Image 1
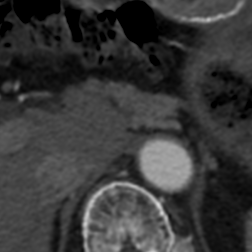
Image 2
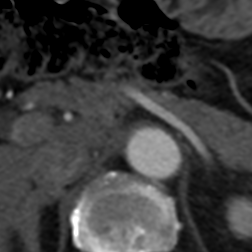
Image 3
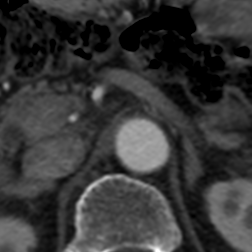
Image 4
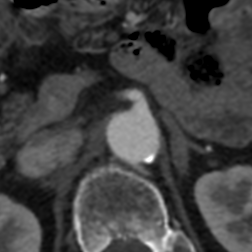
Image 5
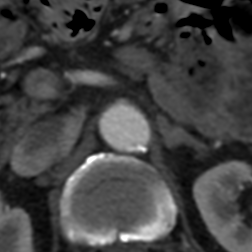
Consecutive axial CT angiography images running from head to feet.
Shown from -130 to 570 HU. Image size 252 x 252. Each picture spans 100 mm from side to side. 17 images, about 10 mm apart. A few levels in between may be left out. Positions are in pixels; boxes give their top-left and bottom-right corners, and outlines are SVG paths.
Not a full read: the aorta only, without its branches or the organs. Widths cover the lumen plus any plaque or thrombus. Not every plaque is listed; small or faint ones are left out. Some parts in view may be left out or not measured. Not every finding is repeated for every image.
Image 3. Abdominal aorta x1=116 y1=119 x2=167 y2=171: no aneurysm, dissection or stenosis, 22 x 20 mm.
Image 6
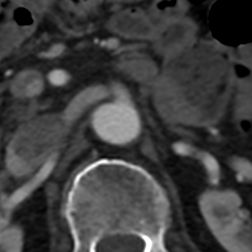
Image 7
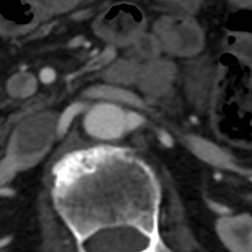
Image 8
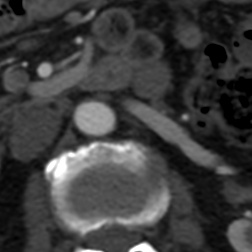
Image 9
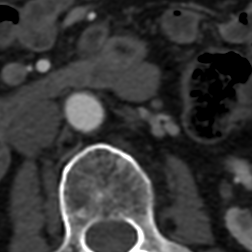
Image 7. Abdominal aorta x1=85 y1=102 x2=135 y2=139: single lumen, without aneurysm or stenosis, short axis about 14 mm (oblique cut).
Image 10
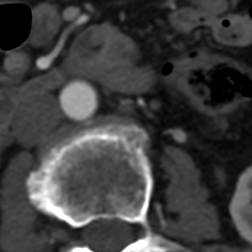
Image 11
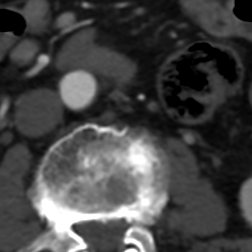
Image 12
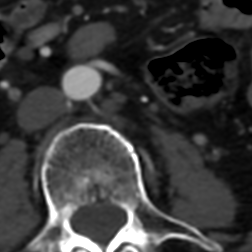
Image 11. Abdominal aorta x1=60 y1=72 x2=95 y2=108: not aneurysmal, dissected or narrowed, measuring 15 by 14 mm.
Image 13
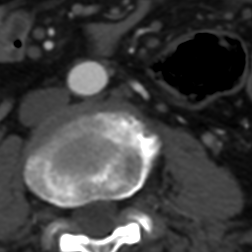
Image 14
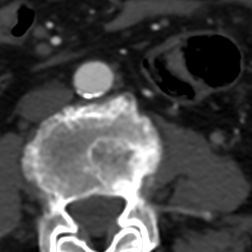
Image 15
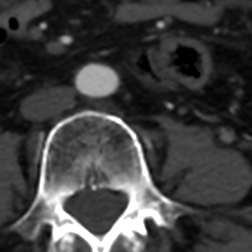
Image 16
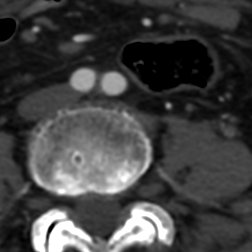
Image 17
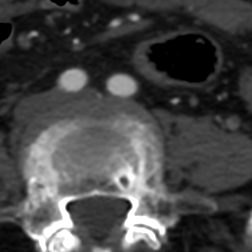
Image 15. Abdominal aorta x1=77 y1=64 x2=117 y2=96: not aneurysmal, dissected or narrowed, short axis about 13 mm (oblique cut).
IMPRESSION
No aneurysm, dissection or stenosis on these images. Atherosclerosis, with aortic wall calcification.